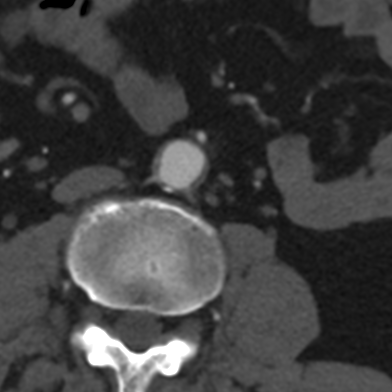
Axial CT angiogram image of the abdomen.
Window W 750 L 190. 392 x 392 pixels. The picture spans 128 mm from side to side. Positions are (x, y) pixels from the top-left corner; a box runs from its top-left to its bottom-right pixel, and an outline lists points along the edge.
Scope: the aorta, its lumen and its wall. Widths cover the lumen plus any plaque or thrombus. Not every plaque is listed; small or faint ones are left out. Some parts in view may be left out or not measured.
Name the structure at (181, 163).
Lumen of the abdominal aorta.
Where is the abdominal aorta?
Outline (161, 139) (189, 143) (209, 157) (206, 177) (198, 190) (169, 192) (148, 169) (148, 156).
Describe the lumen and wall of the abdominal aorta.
Lumen: outline (177, 141) (193, 145) (202, 154) (200, 171) (181, 188) (163, 184) (161, 180) (162, 154). Non-calcified wall material: outline (161, 139) (169, 139) (170, 143) (161, 158) (155, 160) (161, 163) (161, 171) (152, 173) (148, 169) (148, 156), along the right anterior wall; outline (201, 170) (206, 171) (202, 185) (198, 190) (189, 190) (189, 183), on the left posterior side.
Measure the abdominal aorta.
21 x 17 mm.
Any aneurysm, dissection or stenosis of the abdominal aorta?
No aneurysm, dissection or stenosis.